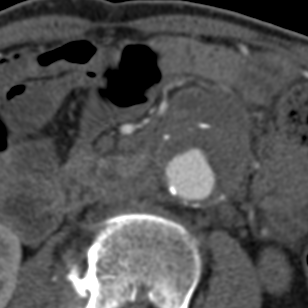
Transverse CT angiogram image through the abdomen.
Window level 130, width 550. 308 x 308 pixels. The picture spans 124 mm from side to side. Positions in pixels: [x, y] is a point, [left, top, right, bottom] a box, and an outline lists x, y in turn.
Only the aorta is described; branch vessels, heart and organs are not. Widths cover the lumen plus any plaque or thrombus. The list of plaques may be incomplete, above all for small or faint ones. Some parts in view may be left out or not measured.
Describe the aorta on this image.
Abdominal aorta outline [189, 123, 214, 123, 234, 146, 234, 184, 229, 195, 214, 204, 184, 204, 163, 183, 160, 170, 162, 145, 172, 131]: aneurysmal, measuring 34 by 31 mm. Lumen: outline [192, 150, 201, 153, 213, 175, 209, 194, 200, 199, 187, 199, 177, 194, 167, 172, 169, 163, 176, 156], on the right posterior side, about 230 HU. Non-calcified plaque or thrombus: [216, 151], around most of the circumference, about 40 HU.